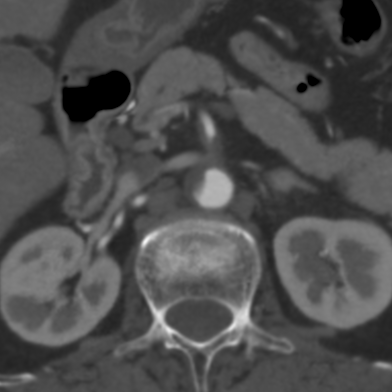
Axial CT angiogram image of the abdomen.
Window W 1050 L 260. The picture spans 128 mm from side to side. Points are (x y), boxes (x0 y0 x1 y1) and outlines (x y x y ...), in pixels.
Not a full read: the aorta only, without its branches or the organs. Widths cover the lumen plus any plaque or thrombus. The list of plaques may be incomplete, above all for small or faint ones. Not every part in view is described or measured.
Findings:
Abdominal aorta (184 160 232 208): not aneurysmal, dissected or narrowed, measuring 17 by 16 mm. Lumen: (215 191), on the left posterior side, about 460 HU. Non-calcified plaque or thrombus: outline (208 160 222 160 226 170 207 169 202 185 193 194 195 201 191 202 184 193 184 179), along the right anterior wall, near 40 HU.
Summary:
No aneurysm, dissection or stenosis here. Non-calcified plaque or thrombus.